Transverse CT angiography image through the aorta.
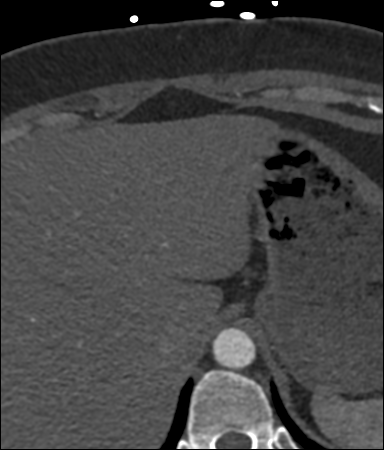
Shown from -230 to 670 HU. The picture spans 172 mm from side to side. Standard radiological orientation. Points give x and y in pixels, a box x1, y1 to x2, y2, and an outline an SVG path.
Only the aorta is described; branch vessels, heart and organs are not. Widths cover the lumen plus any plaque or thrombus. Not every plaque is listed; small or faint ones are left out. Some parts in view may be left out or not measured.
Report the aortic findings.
Aorta x1=213 y1=329 x2=254 y2=366: normal, about 18 mm across.